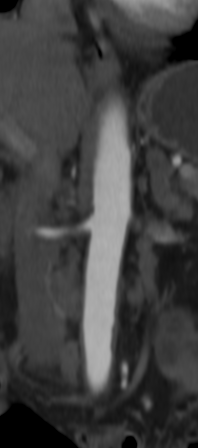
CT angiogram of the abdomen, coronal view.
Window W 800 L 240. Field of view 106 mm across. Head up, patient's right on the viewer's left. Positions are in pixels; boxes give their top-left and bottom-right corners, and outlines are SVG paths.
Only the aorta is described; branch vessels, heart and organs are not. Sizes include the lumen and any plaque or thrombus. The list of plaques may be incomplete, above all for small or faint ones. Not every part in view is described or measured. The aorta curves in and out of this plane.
Findings:
Abdominal aorta x1=81 y1=111 x2=129 y2=395: not aneurysmal, dissected or narrowed, greatest width here about 19 mm. Non-calcified wall material: (x=83, y=351); outline M107 375L110 376V381L105 392L102 395H91L89 387L98 389L106 380Z; (x=113, y=347).
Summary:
No aneurysm, dissection or stenosis here. Atherosclerosis, with non-calcified plaque or thrombus.